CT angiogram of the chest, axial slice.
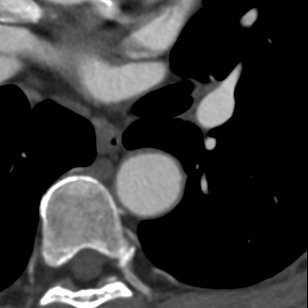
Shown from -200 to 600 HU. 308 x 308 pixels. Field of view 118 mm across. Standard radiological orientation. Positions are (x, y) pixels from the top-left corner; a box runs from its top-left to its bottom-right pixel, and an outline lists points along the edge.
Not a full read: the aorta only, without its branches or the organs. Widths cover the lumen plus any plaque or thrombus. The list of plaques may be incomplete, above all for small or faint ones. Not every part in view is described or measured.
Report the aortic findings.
Descending thoracic aorta (119, 150)-(177, 213): not aneurysmal, dissected or narrowed, about 24 mm across. Lumen: near 330 HU. Non-calcified wall material: (140, 153), on the anterior side.